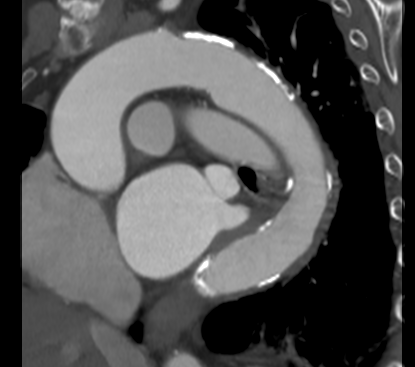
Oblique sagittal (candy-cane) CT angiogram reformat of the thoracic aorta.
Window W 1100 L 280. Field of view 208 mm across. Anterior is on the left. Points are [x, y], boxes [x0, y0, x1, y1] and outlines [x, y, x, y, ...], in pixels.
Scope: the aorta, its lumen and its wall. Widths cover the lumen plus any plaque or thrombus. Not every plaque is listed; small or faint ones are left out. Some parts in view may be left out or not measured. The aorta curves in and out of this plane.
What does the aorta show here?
Aorta from the ascending part to the descending thoracic part [49, 27, 338, 296]: borderline in width in the ascending part, below aneurysm size; no dissection or stenosis, up to about 36 mm wide on this picture. Non-calcified plaque or thrombus: [296, 266]; [325, 222]; [327, 154]. Wall calcification: [205, 264]; [223, 41]; [273, 278]; [276, 79]; [290, 183]; [329, 183].